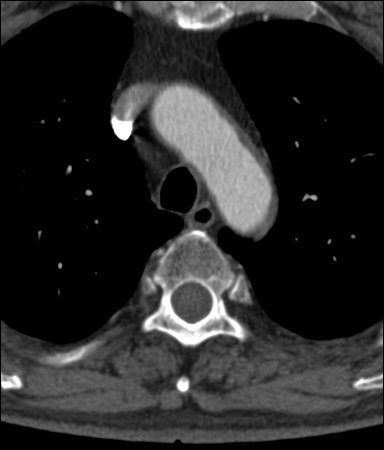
Axial CT angiogram image of the upper chest.
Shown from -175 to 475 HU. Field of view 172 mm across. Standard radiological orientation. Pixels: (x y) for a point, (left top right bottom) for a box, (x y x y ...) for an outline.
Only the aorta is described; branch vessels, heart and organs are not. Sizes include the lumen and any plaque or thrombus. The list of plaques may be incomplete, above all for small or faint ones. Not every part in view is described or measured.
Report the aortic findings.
Aortic arch: outline (171 86 187 86 209 99 218 113 234 129 237 139 260 165 269 182 270 200 263 221 254 228 239 230 227 221 203 175 169 144 156 128 153 120 155 99 163 89)
- finding: not aneurysmal, dissected or narrowed
- size: seen along its length, about 26 mm in width
- patent lumen: near 260 HU